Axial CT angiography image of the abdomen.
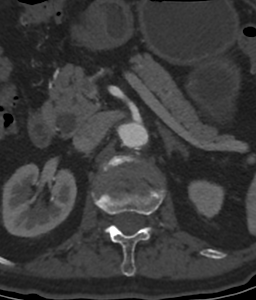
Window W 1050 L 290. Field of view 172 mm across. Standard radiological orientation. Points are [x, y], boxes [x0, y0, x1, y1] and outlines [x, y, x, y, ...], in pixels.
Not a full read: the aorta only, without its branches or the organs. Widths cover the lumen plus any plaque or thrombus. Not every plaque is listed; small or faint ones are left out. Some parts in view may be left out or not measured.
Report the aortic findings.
Abdominal aorta [120, 124, 146, 147]: not aneurysmal, dissected or narrowed, measuring 18 by 16 mm.